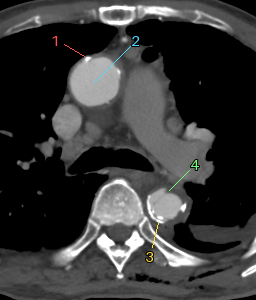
CT angiography of the chest, axial slice.
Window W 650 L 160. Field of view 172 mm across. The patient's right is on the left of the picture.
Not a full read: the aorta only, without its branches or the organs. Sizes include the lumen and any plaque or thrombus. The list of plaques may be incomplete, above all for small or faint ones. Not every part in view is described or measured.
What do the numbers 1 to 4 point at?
1. Wall calcification in the ascending aorta.
2. Patent lumen of the ascending aorta.
3. Wall calcification in the descending aorta.
4. Wall thickening in the descending aorta.
Non-enhancing wall thickening of the descending aorta. Calcified plaque.